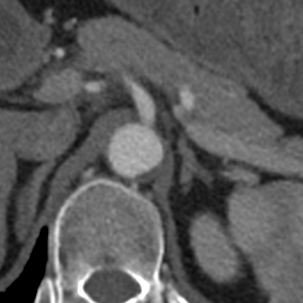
Transverse CT angiogram image through the aorta.
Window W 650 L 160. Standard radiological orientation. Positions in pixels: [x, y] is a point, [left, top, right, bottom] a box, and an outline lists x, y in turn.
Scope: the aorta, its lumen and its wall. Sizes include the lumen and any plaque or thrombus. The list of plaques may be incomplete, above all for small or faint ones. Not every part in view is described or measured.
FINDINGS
Aorta outline [142, 122, 152, 124, 154, 134, 161, 143, 163, 157, 149, 171, 133, 178, 121, 176, 112, 169, 107, 155, 109, 139, 119, 126]: single lumen, without aneurysm or stenosis.
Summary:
No aneurysm, dissection or stenosis here.